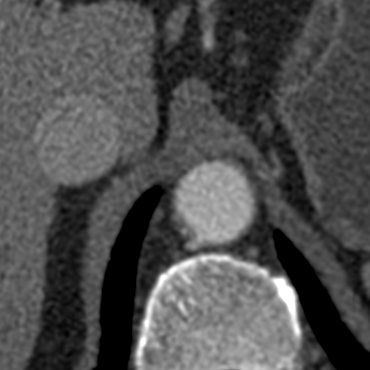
CT angiogram of the aorta, axial slice.
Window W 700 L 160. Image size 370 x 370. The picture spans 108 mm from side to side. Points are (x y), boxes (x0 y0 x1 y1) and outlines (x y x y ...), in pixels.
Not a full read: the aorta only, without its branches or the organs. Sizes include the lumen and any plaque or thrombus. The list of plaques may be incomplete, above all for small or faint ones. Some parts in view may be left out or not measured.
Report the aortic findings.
Aorta (171 163 250 242): not aneurysmal, dissected or narrowed, 24 x 22 mm. Non-calcified wall material: (179 220), on the right side, near 80 HU.